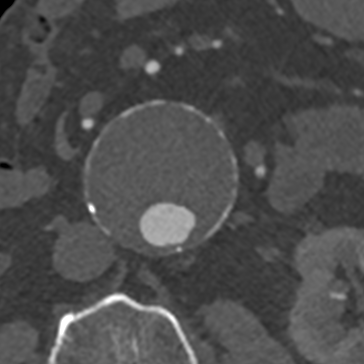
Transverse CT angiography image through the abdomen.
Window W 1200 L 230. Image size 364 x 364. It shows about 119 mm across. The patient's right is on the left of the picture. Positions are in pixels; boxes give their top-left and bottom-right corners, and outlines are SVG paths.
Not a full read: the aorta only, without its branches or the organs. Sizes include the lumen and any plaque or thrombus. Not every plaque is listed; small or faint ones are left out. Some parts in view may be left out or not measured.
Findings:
Abdominal aorta x1=89 y1=106 x2=232 y2=250: aneurysmal, diameter about 47 mm. Contrast-filled lumen: outline M157 204L182 206L193 215V225L180 242L153 244L145 238L140 219Z, on the posterior side. Non-calcified wall material: outline M153 112L176 114L198 124L213 139L222 156L226 172L222 200L213 218L195 234L190 233L194 215L188 209L174 203H157L139 219L144 239L137 240L120 232L106 218L97 200L93 172L106 139L120 124Z. Wall calcification: (x=91, y=208), along the right posterior wall.
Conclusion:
Aneurysm of the abdominal aorta. Calcified plaque and non-calcified plaque or thrombus.